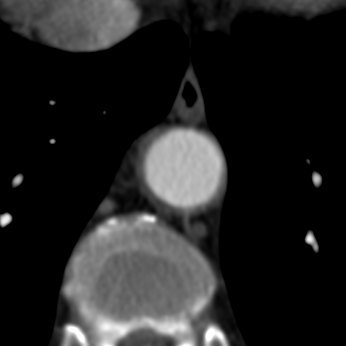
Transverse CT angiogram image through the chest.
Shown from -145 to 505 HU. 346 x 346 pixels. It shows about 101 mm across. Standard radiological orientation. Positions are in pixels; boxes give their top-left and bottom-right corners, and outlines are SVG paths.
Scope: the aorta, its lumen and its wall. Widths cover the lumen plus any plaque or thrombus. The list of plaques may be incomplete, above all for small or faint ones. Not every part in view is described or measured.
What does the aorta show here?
Descending thoracic aorta: x1=138 y1=127 x2=224 y2=209
- finding: not aneurysmal, dissected or narrowed
- size: 27 x 24 mm
- non-calcified wall material: outline M156 131L159 136L146 149L144 173L140 174L138 149Z, on the right anterior side, near 50 HU